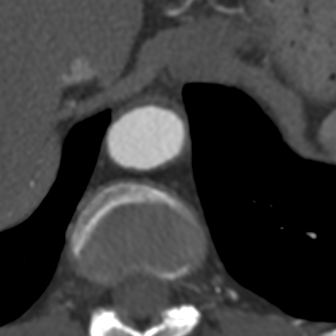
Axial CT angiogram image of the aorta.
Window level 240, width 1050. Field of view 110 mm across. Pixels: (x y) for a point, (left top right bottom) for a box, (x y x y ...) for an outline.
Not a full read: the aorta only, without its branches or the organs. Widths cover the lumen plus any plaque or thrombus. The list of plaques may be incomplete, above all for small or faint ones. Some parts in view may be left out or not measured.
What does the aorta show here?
Aorta: outline (139 109 166 111 181 123 177 151 154 165 121 163 110 148 110 132 114 126)
- finding: no aneurysm, dissection or stenosis
- size: short axis about 18 mm (oblique cut)